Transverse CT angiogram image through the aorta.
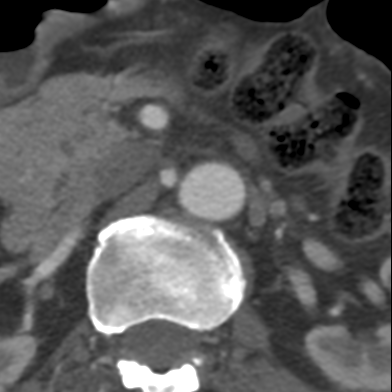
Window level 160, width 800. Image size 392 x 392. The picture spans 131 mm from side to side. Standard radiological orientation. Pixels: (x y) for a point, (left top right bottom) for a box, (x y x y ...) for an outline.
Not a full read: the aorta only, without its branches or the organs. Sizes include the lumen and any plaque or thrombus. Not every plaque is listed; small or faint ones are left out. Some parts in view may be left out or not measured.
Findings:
Aorta (181 163 244 219): single lumen, without aneurysm or stenosis, 22 x 19 mm. Patent lumen: near 290 HU.
Impression:
No aneurysm, dissection or stenosis here.